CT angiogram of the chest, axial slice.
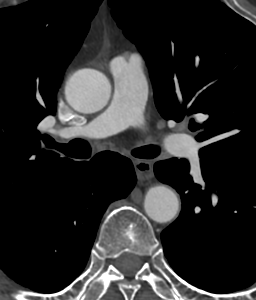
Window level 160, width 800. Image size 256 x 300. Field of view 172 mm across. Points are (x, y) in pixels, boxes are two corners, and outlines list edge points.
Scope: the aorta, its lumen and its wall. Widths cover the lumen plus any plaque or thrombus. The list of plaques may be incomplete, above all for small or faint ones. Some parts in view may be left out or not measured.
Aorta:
Ascending aorta (65, 69)-(110, 112): no aneurysm, dissection or stenosis, 30 x 30 mm. Lumen: near 320 HU.
Descending thoracic aorta (145, 187)-(177, 221): no aneurysm, dissection or stenosis, 24 x 22 mm.
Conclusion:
No aneurysm, dissection or stenosis here.